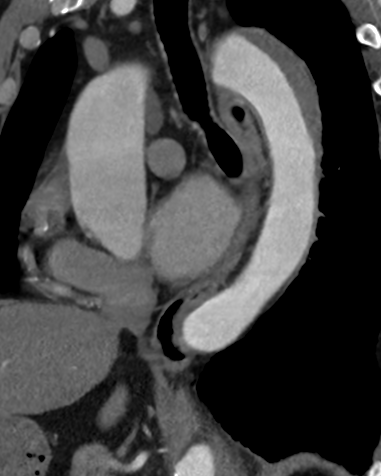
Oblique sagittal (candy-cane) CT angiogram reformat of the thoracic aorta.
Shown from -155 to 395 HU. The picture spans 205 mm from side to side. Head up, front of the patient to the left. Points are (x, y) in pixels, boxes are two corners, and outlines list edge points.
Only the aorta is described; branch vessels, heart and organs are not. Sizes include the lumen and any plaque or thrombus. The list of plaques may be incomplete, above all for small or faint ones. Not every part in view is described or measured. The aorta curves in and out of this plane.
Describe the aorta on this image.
Ascending aorta (67, 65)-(146, 227): mild dilatation, up to about 40 mm wide on this picture.
Aorta from the arch to the descending thoracic part (210, 27)-(321, 166): non-enhancing wall thickening beside the lumen, up to about 38 mm wide on this picture. Contrast-filled lumen: outline (231, 35) (243, 37) (262, 53) (265, 53) (283, 74) (298, 105) (305, 131) (312, 144) (312, 166) (275, 161) (271, 153) (272, 149) (266, 128) (255, 106) (241, 93) (214, 80) (213, 71) (217, 49), about 230 HU. Wall thickening: (217, 44); outline (227, 88) (241, 94) (254, 106) (265, 128) (269, 149) (266, 148) (263, 141) (263, 131) (258, 127) (260, 120) (251, 114) (251, 110) (246, 104) (235, 101) (226, 91); outline (240, 27) (264, 31) (289, 48) (308, 68) (307, 75) (314, 84) (320, 107) (318, 151) (313, 149) (299, 105) (278, 65) (243, 36) (230, 33) (221, 41) (222, 35).
Descending thoracic aorta outline (275, 162) (313, 167) (313, 210) (305, 247) (289, 274) (265, 299) (258, 311) (234, 338) (214, 349) (195, 348) (184, 339) (184, 321) (189, 314) (208, 300) (234, 287) (249, 267) (271, 207) (275, 185): no aneurysm, dissection or stenosis, greatest width here about 24 mm.
Aorta (174, 446)-(213, 475): no aneurysm, dissection or stenosis, only partly in this plane.